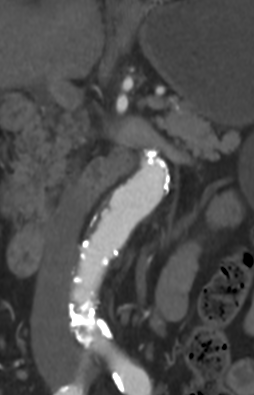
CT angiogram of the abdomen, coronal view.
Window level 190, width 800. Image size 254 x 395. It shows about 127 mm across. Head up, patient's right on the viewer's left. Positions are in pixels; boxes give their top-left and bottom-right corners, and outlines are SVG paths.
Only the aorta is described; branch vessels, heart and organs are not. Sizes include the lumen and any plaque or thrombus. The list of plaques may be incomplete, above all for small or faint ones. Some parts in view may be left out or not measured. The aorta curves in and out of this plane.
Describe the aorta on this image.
Abdominal aorta: outline M145 150L159 152L156 157L166 162L170 187L134 225L96 287L94 316L104 325L109 347L131 363H110L109 354L85 347L71 327L73 268L80 267L79 254L92 217L111 200L115 189L142 168Z
- finding: not aneurysmal, dissected or narrowed
- size: greatest width here about 19 mm
- contrast-filled lumen: outline M142 160L147 165L158 161L166 175L164 192L111 258L103 257L104 270L94 299L87 297L76 304L73 288L81 280L77 272L85 255L81 249L89 243L115 189L142 168Z
- calcified plaque: (x=75, y=318); (x=76, y=280); (x=85, y=243); (x=115, y=252); (x=151, y=154); (x=167, y=179)